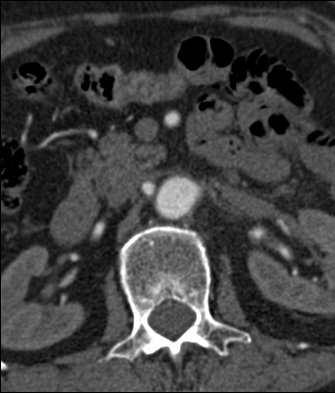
Axial CT angiogram image of the abdomen.
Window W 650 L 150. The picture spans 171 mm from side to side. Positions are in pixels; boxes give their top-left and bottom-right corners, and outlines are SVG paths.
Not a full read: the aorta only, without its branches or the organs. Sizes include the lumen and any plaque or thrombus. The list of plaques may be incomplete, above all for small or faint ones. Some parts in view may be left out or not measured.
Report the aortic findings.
Abdominal aorta outline M173 177L187 178L199 187L198 197L189 210L177 218H169L157 208V195L160 189L169 178Z: single lumen, without aneurysm or stenosis, short axis about 19 mm (oblique cut).